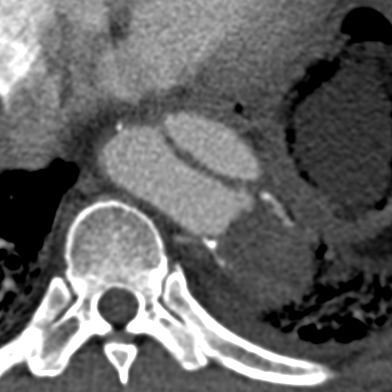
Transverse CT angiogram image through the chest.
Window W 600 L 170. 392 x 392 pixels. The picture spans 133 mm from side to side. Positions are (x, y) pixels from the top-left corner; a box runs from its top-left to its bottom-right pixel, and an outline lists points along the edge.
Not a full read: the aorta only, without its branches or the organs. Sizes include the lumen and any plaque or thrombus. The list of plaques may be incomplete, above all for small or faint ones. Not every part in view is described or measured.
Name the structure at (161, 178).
False lumen of the descending aorta.
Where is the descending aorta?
Outline (168, 115) (197, 115) (218, 122) (250, 150) (272, 198) (303, 227) (313, 243) (315, 269) (303, 289) (287, 297) (257, 293) (230, 272) (215, 251) (194, 232) (146, 198) (119, 185) (107, 173) (103, 148) (111, 141) (117, 124) (155, 128).
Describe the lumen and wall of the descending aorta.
True lumen: (214, 146). False lumen: outline (132, 127) (156, 128) (163, 143) (178, 160) (236, 194) (244, 191) (250, 197) (250, 204) (240, 208) (218, 234) (207, 234) (204, 230) (196, 234) (146, 198) (119, 185) (107, 173) (103, 148) (120, 128) (129, 130), near 230 HU. Non-calcified wall material: (271, 257). Wall calcification: (119, 127); (211, 244).
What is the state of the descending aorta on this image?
Dissection.
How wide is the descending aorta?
Seen along its length, about 34 mm in width.